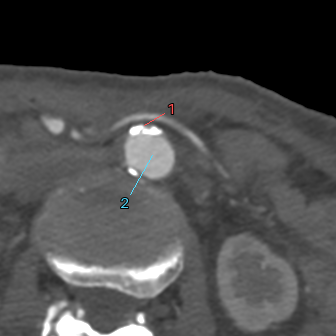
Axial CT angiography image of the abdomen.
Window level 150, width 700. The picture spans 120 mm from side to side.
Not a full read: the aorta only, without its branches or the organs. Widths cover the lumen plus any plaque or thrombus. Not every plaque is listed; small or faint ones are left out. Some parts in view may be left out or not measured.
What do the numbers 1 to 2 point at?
1. Wall calcification in the abdominal aorta.
2. Contrast-filled lumen of the abdominal aorta.
No aneurysm, dissection or stenosis here. Atherosclerosis, with calcified plaque.